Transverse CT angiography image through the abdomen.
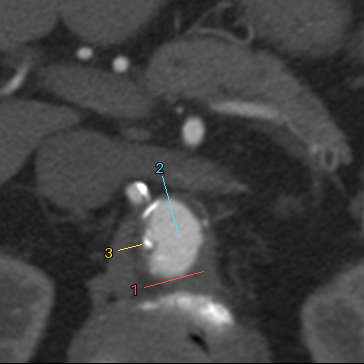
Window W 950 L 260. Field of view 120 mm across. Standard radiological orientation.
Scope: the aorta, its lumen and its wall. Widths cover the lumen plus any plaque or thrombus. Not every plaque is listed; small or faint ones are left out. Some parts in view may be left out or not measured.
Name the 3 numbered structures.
1. Non-calcified wall material in the abdominal aorta.
2. Contrast-filled lumen of the abdominal aorta.
3. Wall calcification in the abdominal aorta.
Wall thickening (plaque or thrombus) of the abdominal aorta. Aortic wall calcification.